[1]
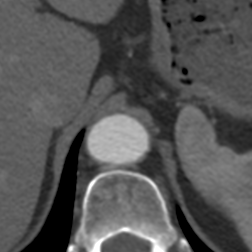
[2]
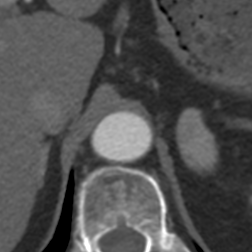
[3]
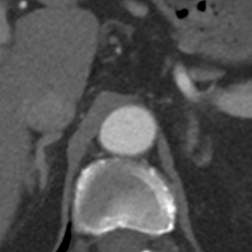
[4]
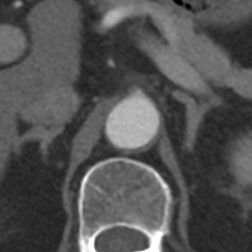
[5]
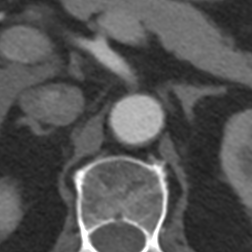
Consecutive axial CT angiogram images running from head to feet.
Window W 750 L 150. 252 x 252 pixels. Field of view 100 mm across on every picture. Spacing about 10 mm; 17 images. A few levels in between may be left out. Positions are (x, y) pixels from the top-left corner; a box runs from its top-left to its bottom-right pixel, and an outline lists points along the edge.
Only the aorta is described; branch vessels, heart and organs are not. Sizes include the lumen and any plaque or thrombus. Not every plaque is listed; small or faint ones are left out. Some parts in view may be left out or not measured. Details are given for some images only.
Image 2. Aorta (95, 114)-(148, 159): not aneurysmal, dissected or narrowed, measuring 22 by 18 mm.
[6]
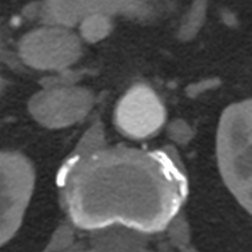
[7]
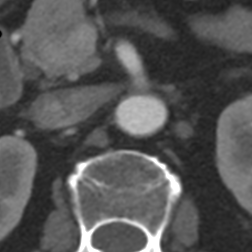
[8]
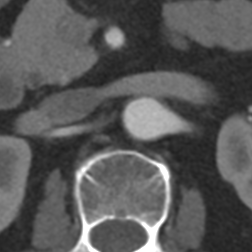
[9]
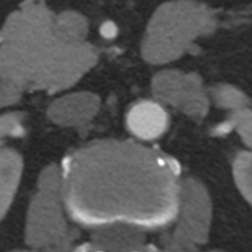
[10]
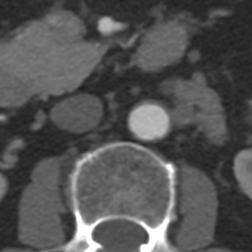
Image 7. Abdominal aorta (118, 97)-(163, 133): no aneurysm, dissection or stenosis, about 15 mm wide, cut at a slant.
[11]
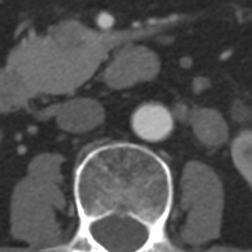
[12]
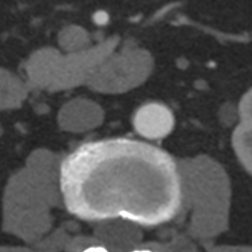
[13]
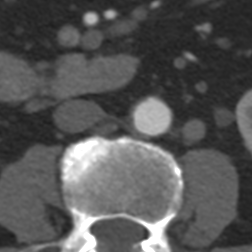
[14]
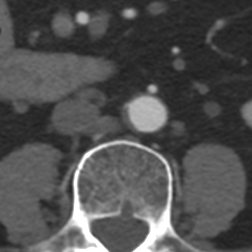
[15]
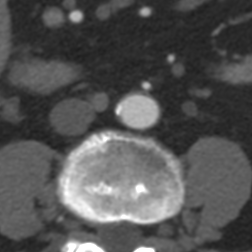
Image 11. Abdominal aorta (134, 107)-(170, 139): single lumen, without aneurysm or stenosis, about 14 mm across.
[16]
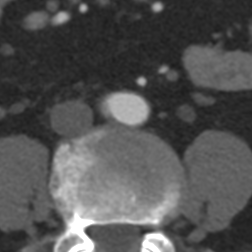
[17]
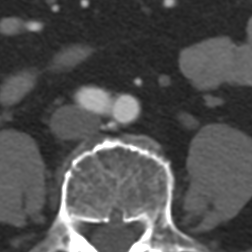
Image 17. Right iliac artery (80, 89)-(107, 110): not aneurysmal, dissected or narrowed, short axis about 8 mm (oblique cut). Left iliac artery (113, 97)-(136, 120): not aneurysmal, dissected or narrowed, short axis about 9 mm (oblique cut).
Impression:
No aneurysm, dissection or stenosis on these images. Atherosclerosis, with calcified plaque.